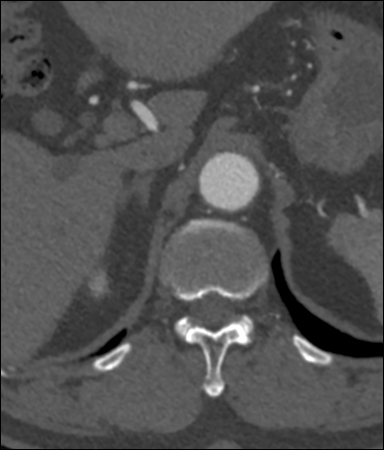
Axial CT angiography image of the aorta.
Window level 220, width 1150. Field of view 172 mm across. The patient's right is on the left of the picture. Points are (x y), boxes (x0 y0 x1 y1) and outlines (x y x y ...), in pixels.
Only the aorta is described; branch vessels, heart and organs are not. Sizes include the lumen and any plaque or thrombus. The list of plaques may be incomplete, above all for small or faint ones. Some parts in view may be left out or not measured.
Findings:
Aorta (200 153 257 209): not aneurysmal, dissected or narrowed, 26 x 25 mm.
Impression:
No aneurysm, dissection or stenosis here.